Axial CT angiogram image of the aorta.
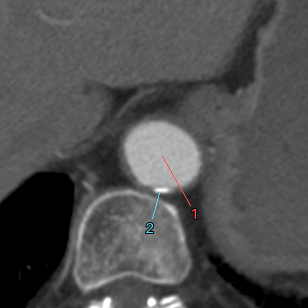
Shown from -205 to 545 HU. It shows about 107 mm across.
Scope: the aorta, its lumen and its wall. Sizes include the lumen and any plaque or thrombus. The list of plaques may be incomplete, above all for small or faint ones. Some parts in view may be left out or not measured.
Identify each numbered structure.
1. Lumen of the aorta.
2. Wall calcification in the aorta.
No aneurysm, dissection or stenosis here. Atherosclerosis, with calcified plaque.